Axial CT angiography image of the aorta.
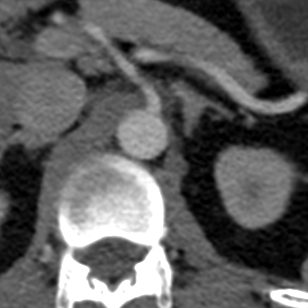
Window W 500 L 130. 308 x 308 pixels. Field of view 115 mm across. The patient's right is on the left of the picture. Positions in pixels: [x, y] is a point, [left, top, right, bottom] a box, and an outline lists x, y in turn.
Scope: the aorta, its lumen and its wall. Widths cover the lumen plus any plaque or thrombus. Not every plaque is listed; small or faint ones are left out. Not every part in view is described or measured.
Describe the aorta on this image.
Aorta: [118, 106, 167, 158]
- finding: unremarkable
- size: 20 x 18 mm